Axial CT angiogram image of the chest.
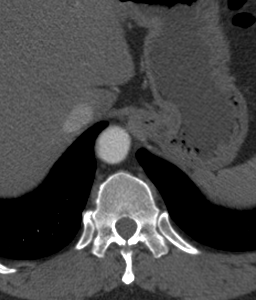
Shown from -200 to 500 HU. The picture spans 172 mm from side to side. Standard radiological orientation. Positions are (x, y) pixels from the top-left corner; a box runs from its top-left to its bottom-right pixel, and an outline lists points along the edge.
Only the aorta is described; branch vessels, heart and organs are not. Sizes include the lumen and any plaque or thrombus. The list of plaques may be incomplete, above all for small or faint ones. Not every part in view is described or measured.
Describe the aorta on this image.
Descending thoracic aorta: (99, 128)-(128, 162)
- finding: no aneurysm, dissection or stenosis
- size: measuring 24 by 20 mm